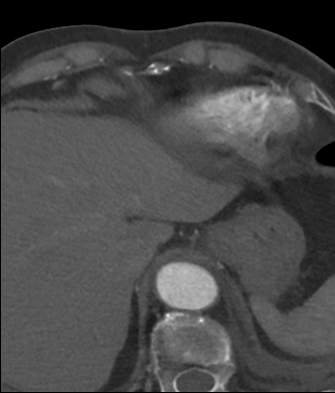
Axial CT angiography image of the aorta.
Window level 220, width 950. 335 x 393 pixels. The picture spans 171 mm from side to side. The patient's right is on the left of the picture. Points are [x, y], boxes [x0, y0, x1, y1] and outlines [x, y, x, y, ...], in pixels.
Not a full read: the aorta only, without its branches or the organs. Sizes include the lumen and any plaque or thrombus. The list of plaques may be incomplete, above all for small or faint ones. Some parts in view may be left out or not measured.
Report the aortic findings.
[{"segment": "aorta", "location": "[157, 263, 215, 308]", "finding": "no aneurysm, dissection or stenosis", "size": "short axis about 23 mm (oblique cut)"}]